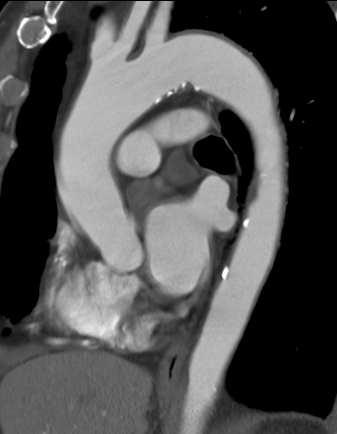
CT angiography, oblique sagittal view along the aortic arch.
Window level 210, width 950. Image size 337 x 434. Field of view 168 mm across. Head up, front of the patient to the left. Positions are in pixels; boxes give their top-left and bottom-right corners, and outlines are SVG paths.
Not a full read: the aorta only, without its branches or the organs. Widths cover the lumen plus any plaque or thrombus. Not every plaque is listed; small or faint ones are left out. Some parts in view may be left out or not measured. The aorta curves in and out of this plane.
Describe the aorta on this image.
Aorta from the ascending part to the diaphragm x1=57 y1=28 x2=287 y2=433: slightly wide in the ascending part (borderline), with no dissection or stenosis, greatest width here about 38 mm. Non-calcified plaque or thrombus: (x=183, y=395); (x=208, y=418); (x=255, y=179). Calcified plaque: (x=157, y=100); (x=169, y=93); (x=183, y=84); (x=197, y=88); (x=224, y=274); (x=245, y=223).